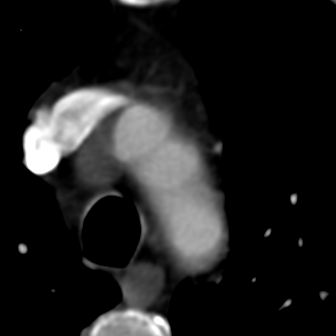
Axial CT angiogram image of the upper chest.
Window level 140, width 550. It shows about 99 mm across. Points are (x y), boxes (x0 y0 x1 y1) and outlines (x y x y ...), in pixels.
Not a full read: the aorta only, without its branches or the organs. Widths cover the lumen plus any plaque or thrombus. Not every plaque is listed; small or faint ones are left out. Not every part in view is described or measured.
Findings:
Aortic arch outline (130 107 151 109 165 123 169 136 194 154 197 183 228 238 226 255 214 269 193 273 173 260 168 248 170 222 154 188 141 176 133 160 116 151 118 123): not aneurysmal, dissected or narrowed, cut off-center by this plane. Patent lumen: about 210 HU. Non-calcified plaque or thrombus: (205 262).
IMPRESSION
No aneurysm, dissection or stenosis here. Atherosclerosis, with non-calcified plaque or thrombus.